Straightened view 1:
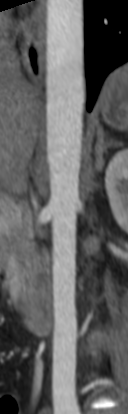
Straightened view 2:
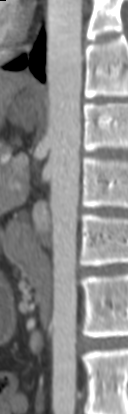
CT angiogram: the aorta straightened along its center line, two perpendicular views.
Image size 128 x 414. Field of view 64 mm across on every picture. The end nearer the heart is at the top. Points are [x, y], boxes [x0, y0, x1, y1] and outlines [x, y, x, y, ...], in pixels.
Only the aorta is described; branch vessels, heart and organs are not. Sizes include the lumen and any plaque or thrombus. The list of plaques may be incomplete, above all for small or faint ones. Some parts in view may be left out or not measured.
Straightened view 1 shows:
Aorta from the descending thoracic part to the abdominal part [44, 0, 83, 413]: unremarkable, greatest width here about 18 mm.
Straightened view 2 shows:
Aorta from the descending thoracic part to the abdominal part [38, 0, 82, 413]: normal, up to about 18 mm wide on this picture.
Impression:
Normal aorta here.